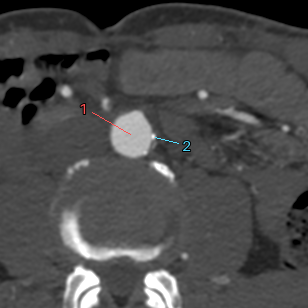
CT angiogram of the abdomen, axial slice.
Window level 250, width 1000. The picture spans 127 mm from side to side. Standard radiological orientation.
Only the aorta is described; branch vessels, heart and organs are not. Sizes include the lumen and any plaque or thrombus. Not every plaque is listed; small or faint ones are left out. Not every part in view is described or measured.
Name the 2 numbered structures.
1. Lumen of the abdominal aorta.
2. Calcified plaque in the abdominal aorta.
No aneurysm, dissection or stenosis here. Calcified plaque.